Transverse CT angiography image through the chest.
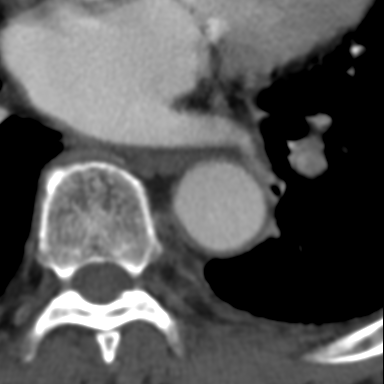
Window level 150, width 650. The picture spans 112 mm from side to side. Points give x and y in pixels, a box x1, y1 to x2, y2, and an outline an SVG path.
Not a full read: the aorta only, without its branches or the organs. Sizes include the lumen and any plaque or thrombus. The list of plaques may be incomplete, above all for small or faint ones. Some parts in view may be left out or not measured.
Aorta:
Descending thoracic aorta x1=175 y1=165 x2=264 y2=249: no aneurysm, dissection or stenosis, about 25 mm across.
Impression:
No aneurysm, dissection or stenosis here.